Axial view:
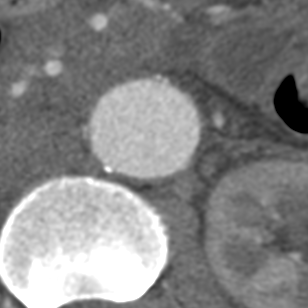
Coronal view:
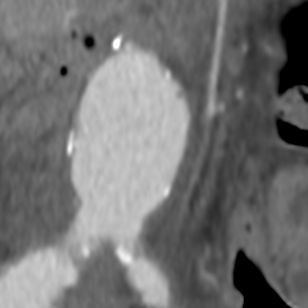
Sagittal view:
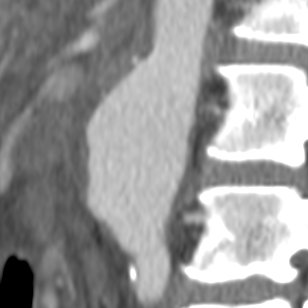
Enlarged CT angiogram views of one spot on the aorta in three planes.
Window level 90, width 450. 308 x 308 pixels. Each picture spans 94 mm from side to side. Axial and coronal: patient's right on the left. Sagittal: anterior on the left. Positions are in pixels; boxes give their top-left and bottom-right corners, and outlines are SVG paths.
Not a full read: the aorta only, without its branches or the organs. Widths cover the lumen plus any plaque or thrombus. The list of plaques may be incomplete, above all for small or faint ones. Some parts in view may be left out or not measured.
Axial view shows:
Abdominal aorta x1=91 y1=78 x2=197 y2=178: aneurysm, about 32 mm across.
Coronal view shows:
Abdominal aorta x1=70 y1=42 x2=187 y2=232: aneurysmal dilatation, up to about 33 mm wide on this picture. Calcified plaque: (x=116, y=43).
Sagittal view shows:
Abdominal aorta x1=151 y1=0 x2=211 y2=68: single lumen, without aneurysm or stenosis, greatest width here about 14 mm.
Abdominal aorta x1=87 y1=51 x2=200 y2=247: aneurysmal dilatation, greatest width here about 30 mm.
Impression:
Aneurysm of the abdominal aorta. Aortic wall calcification.